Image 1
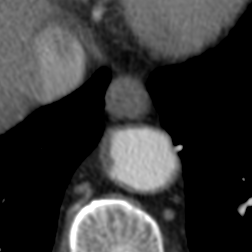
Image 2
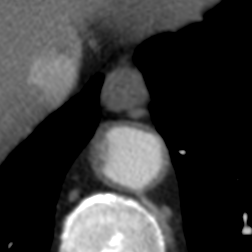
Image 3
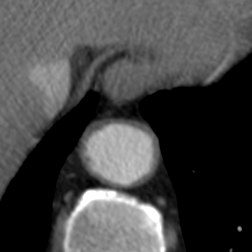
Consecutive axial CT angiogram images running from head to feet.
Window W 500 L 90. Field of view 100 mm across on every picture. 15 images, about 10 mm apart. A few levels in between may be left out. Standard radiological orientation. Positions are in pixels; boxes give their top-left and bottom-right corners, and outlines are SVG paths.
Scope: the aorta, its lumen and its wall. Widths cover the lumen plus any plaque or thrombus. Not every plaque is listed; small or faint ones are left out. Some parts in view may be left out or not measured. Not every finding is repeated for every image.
Image 2. Descending aorta x1=93 y1=122 x2=166 y2=190: no aneurysm, dissection or stenosis, diameter about 29 mm. Contrast-filled lumen: (x=133, y=157). Non-calcified wall material: (x=100, y=150), on the right anterior side.
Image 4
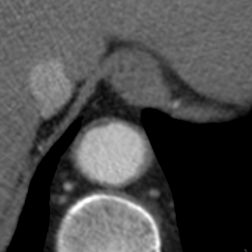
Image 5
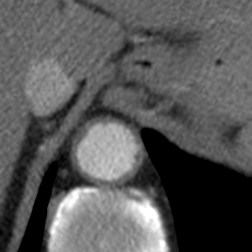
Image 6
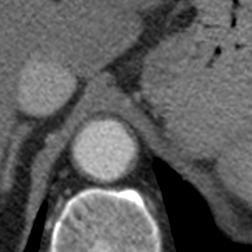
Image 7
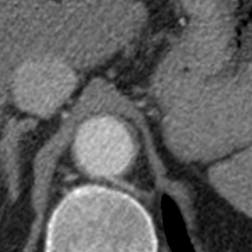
Image 5. Aorta x1=73 y1=118 x2=143 y2=180: single lumen, without aneurysm or stenosis, measuring 28 by 25 mm. Contrast-filled lumen: (x=107, y=152). Non-calcified wall material: (x=84, y=133), along the right anterior wall; (x=138, y=157), along the left wall.
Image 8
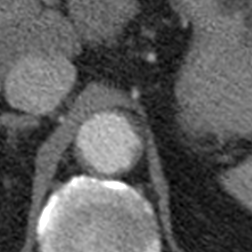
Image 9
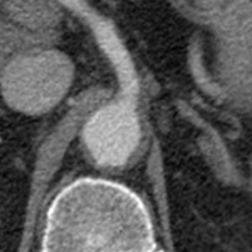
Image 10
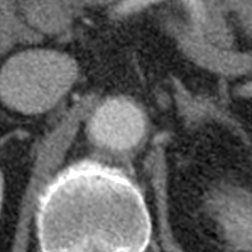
Image 10. Aorta x1=88 y1=96 x2=146 y2=155: single lumen, without aneurysm or stenosis, 24 x 23 mm. Contrast-filled lumen: (x=118, y=125). Non-calcified wall material: (x=110, y=152), on the posterior side.
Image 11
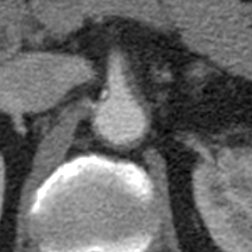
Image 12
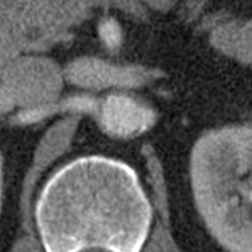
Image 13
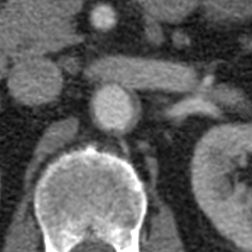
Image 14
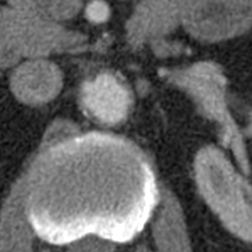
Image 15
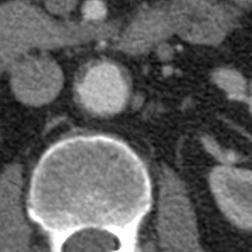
Image 12. Abdominal aorta x1=95 y1=90 x2=141 y2=138: not aneurysmal, dissected or narrowed, about 19 mm across. Contrast-filled lumen: (x=123, y=114). Non-calcified wall material: (x=99, y=110), on the right side; (x=126, y=94), along the left anterior wall.
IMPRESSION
Mild dilatation of the aorta, seen on image 9. No dissection or stenosis on these images. Atherosclerosis, with non-calcified plaque or thrombus.